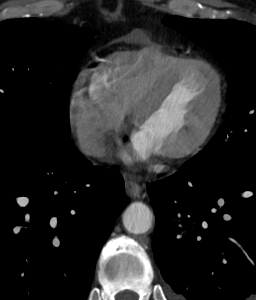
CT angiography of the chest, axial slice.
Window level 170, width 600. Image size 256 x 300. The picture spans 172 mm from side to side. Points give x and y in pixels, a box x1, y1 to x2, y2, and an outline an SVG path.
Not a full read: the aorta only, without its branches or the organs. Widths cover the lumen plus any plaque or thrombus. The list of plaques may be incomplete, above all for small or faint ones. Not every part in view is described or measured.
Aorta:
Descending thoracic aorta outline M134 203H141L149 208L153 214V229L143 236H133L124 223V215L128 208Z: single lumen, without aneurysm or stenosis, 23 x 20 mm. Non-calcified wall material: (x=151, y=228), on the left posterior side, near 60 HU.
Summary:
No aneurysm, dissection or stenosis here. Atherosclerosis, with non-calcified plaque or thrombus.